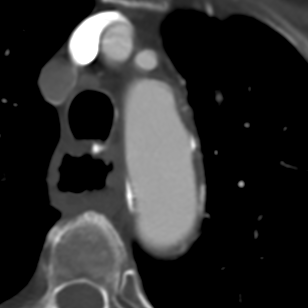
Transverse CT angiogram image through the upper chest.
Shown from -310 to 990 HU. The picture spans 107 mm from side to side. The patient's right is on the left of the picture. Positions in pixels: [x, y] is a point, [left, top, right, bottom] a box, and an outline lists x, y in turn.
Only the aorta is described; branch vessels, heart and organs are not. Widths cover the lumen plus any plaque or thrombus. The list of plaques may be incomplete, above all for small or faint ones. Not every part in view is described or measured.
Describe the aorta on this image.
Aortic arch outline [147, 83, 175, 85, 185, 95, 198, 118, 196, 141, 204, 162, 204, 211, 200, 217, 200, 233, 181, 252, 167, 260, 154, 260, 139, 247, 134, 237, 134, 221, 126, 205, 126, 101, 134, 85]: no aneurysm, dissection or stenosis, seen along its length, about 27 mm in width. Contrast-filled lumen: outline [147, 83, 163, 83, 169, 89, 175, 112, 191, 138, 195, 218, 183, 239, 167, 246, 155, 246, 139, 232, 138, 196, 126, 163, 128, 93, 134, 85], about 510 HU. Non-calcified plaque or thrombus: outline [135, 232, 155, 247, 175, 245, 174, 255, 167, 260, 150, 258, 136, 242]; outline [171, 85, 185, 95, 190, 110, 174, 105]; outline [198, 152, 202, 153, 204, 162, 203, 181, 194, 177, 192, 155]. Calcified plaque: [129, 195]; [192, 144].